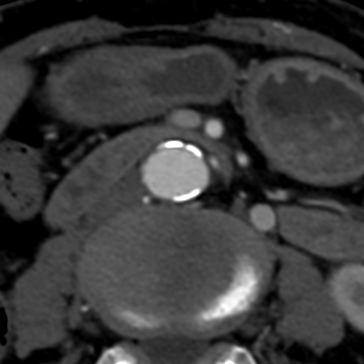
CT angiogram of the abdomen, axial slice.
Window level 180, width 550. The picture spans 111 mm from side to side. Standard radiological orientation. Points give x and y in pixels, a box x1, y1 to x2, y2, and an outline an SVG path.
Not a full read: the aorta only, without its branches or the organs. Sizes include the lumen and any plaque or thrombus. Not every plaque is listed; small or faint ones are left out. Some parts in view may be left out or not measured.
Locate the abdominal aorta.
x1=146 y1=141 x2=206 y2=201.
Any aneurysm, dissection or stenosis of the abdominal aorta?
No aneurysm, dissection or stenosis.
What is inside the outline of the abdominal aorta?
Lumen: (x=172, y=172), about 260 HU. Calcified plaque: (x=173, y=144), on the anterior side; (x=185, y=197), on the left posterior side.
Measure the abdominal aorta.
Diameter about 19 mm.